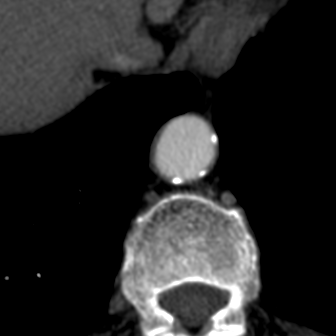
Transverse CT angiogram image through the chest.
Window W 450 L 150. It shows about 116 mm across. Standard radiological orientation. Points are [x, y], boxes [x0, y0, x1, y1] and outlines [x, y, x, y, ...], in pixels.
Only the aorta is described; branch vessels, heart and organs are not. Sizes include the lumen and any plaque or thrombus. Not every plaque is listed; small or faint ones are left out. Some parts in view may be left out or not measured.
Findings:
Descending thoracic aorta outline [180, 117, 197, 117, 216, 134, 216, 154, 210, 170, 188, 184, 173, 184, 153, 166, 153, 140]: single lumen, without aneurysm or stenosis, 24 x 22 mm. Calcified plaque: [176, 180], on the posterior side; [202, 173], along the left posterior wall; [214, 138], along the left anterior wall.
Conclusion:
No aneurysm, dissection or stenosis here. Atherosclerosis, with calcified plaque.